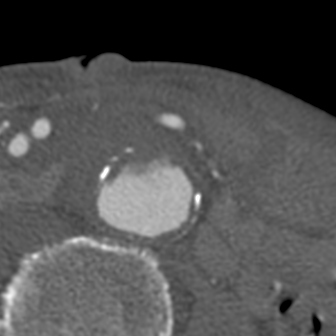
Axial CT angiogram image of the abdomen.
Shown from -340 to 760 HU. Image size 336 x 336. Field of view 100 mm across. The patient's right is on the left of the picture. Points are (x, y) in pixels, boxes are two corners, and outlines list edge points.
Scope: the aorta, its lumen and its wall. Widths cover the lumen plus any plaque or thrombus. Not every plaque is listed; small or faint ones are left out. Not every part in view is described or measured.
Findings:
Abdominal aorta (84, 125)-(200, 241): aneurysmal dilatation, 38 x 31 mm. Patent lumen: outline (153, 163) (179, 168) (189, 180) (192, 199) (187, 218) (177, 228) (150, 237) (107, 223) (97, 209) (102, 184) (112, 181) (123, 170) (144, 172), on the posterior side, about 410 HU. Non-calcified plaque or thrombus: (154, 146), along the anterior wall. Wall calcification: (103, 175), on the right side; (197, 197), along the left wall.
Conclusion:
Aneurysm of the abdominal aorta. Calcified and non-calcified wall material.